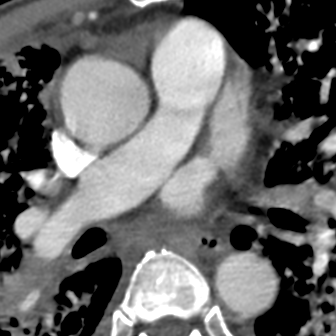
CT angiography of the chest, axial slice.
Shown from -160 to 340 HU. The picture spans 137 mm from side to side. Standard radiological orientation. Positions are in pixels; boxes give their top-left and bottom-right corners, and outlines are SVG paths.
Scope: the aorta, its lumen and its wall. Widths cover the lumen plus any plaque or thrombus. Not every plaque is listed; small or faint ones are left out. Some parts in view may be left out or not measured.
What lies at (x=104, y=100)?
Contrast-filled lumen of the ascending aorta.
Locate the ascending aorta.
x1=61 y1=57 x2=147 y2=148.
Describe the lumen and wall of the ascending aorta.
Contrast-filled lumen: about 210 HU.
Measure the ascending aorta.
Measuring 37 by 34 mm.
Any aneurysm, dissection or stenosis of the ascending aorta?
Borderline in width, below aneurysm size; no dissection or stenosis.
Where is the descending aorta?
x1=217 y1=249 x2=275 y2=314.
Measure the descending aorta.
27 x 23 mm.
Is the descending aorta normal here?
Not aneurysmal, dissected or narrowed.
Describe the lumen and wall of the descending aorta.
Contrast-filled lumen: near 200 HU.